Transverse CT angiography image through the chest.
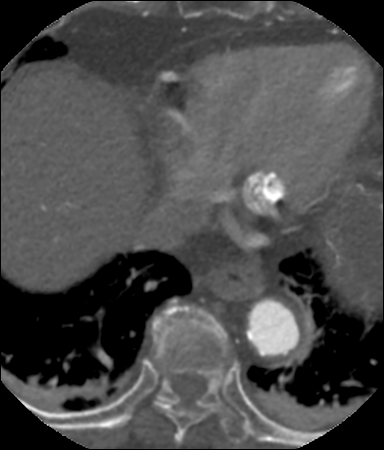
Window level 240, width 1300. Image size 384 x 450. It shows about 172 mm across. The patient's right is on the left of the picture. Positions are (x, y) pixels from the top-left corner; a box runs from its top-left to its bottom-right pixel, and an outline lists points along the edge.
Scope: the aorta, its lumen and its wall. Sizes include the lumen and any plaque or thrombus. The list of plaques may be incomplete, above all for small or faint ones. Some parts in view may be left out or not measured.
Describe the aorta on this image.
[{"segment": "descending thoracic aorta", "location": "(248, 299)-(297, 356)", "finding": "single lumen, without aneurysm or stenosis", "size": "measuring 27 by 22 mm", "wall calcification": "(250, 335), along the right posterior wall"}]